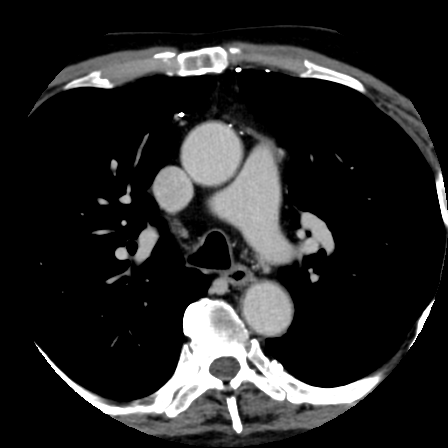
Transverse CT image through the chest.
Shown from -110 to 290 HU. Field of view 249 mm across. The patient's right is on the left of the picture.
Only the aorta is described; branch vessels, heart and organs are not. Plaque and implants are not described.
The image passes through the ascending aorta and descending aorta.
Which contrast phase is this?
This is a venous-phase CT. The aortic blood measures about 170 HU.